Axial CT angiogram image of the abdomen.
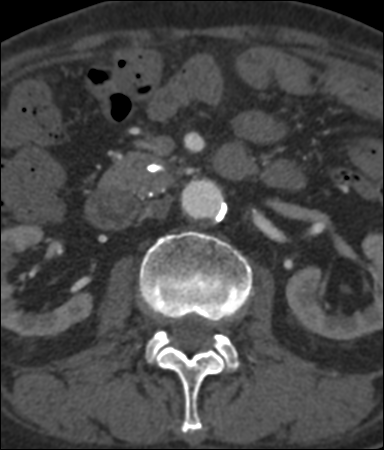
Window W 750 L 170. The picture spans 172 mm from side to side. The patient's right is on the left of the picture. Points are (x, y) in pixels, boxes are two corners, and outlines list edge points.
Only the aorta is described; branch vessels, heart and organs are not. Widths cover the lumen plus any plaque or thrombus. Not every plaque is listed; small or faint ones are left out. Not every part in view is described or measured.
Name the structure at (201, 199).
Lumen of the abdominal aorta.
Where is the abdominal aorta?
Outline (192, 180) (211, 182) (219, 190) (225, 202) (225, 214) (219, 221) (201, 222) (185, 211) (182, 193).
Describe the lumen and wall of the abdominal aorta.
Lumen: near 280 HU. Wall calcification: (223, 210), on the left posterior side.
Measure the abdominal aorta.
Measuring 22 by 18 mm.
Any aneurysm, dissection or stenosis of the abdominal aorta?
Single lumen, without aneurysm or stenosis.